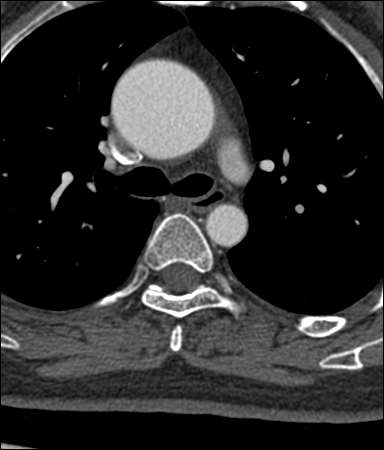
CT angiogram of the chest, axial slice.
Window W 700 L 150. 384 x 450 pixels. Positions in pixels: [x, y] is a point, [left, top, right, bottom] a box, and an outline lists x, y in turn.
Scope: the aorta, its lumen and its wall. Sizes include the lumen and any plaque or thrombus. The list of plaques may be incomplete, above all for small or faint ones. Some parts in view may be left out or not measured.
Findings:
Ascending aorta [111, 60, 213, 158]: aneurysmal. Contrast-filled lumen: about 310 HU.
Descending thoracic aorta [206, 204, 246, 245]: not aneurysmal, dissected or narrowed.
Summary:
Aneurysm of the ascending aorta.